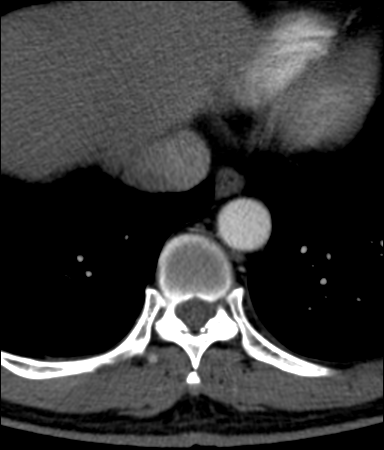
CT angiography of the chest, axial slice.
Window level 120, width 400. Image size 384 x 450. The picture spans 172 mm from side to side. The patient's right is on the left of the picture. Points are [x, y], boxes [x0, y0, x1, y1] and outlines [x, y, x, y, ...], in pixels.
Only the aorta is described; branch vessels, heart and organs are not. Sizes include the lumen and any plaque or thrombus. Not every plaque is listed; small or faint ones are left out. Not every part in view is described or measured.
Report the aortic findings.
Descending thoracic aorta [219, 200, 269, 249]: no aneurysm, dissection or stenosis, measuring 23 by 22 mm.